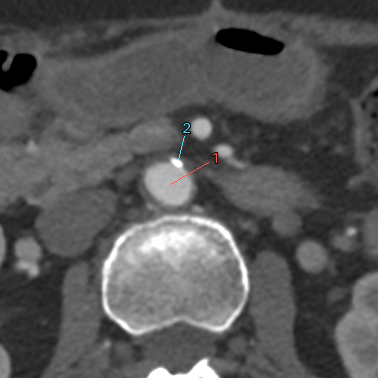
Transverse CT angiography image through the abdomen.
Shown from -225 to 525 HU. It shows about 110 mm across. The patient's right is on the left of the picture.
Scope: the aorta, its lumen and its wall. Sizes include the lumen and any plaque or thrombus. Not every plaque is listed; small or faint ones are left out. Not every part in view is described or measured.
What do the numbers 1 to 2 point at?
1. Patent lumen of the abdominal aorta.
2. Wall calcification in the abdominal aorta.
No aneurysm, dissection or stenosis here. Atherosclerosis, with calcified plaque.